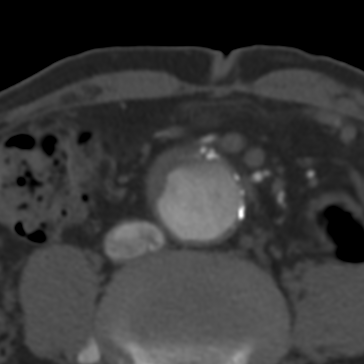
Axial CT angiogram image of the abdomen.
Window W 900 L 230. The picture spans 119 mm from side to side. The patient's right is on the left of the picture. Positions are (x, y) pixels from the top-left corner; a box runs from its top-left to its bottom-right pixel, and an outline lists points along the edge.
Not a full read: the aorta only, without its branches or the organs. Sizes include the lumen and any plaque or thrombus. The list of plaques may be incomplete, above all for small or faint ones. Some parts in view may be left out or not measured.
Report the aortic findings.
Abdominal aorta: outline (199, 143) (208, 143) (221, 151) (237, 167) (243, 184) (243, 216) (212, 238) (173, 238) (150, 209) (150, 176) (171, 151)
- finding: aneurysmal
- size: about 32 mm across
- patent lumen: (192, 207), along the posterior wall, about 250 HU
- non-calcified wall material: (188, 159), along the right anterior wall, near 60 HU
- wall calcification: (241, 213), along the left posterior wall